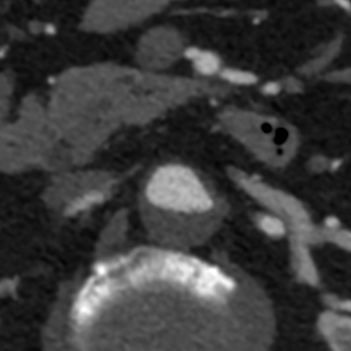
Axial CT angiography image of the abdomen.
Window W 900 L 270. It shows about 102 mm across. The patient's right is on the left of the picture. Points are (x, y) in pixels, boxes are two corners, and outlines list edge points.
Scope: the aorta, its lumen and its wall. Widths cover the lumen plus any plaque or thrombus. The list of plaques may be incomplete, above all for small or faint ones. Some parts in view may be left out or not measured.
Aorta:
Abdominal aorta outline (168, 165) (205, 169) (222, 189) (222, 225) (200, 247) (164, 247) (142, 225) (142, 188) (161, 167): non-enhancing wall thickening beside a narrowed lumen, about 25 mm across. Patent lumen: outline (168, 165) (187, 167) (196, 176) (208, 193) (207, 210) (173, 210) (149, 200) (147, 186) (151, 177), on the anterior side, 40% of the cross-section. Wall thickening: (180, 229), on the posterior side.
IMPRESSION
Non-enhancing wall thickening of the abdominal aorta.